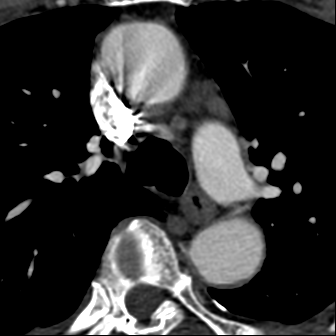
CT angiogram of the chest, axial slice.
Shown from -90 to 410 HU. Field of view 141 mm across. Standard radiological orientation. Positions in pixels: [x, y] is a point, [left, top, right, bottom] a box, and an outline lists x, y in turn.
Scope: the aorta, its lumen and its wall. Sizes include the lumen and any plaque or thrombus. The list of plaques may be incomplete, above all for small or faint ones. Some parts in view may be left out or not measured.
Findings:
Ascending aorta outline [130, 24, 161, 25, 174, 36, 182, 54, 184, 78, 179, 91, 159, 104, 138, 105, 110, 82, 103, 67, 102, 47, 106, 37, 116, 27]: borderline in width, below aneurysm size; no dissection or stenosis, 38 x 33 mm.
Descending thoracic aorta outline [232, 220, 244, 221, 258, 232, 260, 258, 254, 271, 245, 278, 231, 282, 209, 281, 191, 258, 193, 242, 206, 229]: single lumen, without aneurysm or stenosis, 30 x 26 mm. Contrast-filled lumen: about 240 HU.
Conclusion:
Borderline calibre of the ascending aorta.